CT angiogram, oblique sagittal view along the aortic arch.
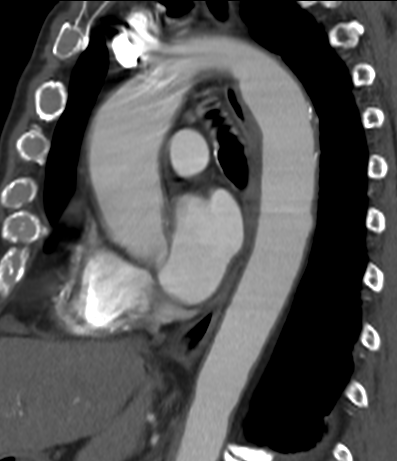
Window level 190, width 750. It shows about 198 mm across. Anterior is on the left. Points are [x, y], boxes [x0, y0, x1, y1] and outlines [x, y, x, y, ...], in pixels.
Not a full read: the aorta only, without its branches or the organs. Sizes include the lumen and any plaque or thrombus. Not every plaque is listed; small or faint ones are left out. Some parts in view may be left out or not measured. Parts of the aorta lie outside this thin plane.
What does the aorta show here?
Aorta from the ascending part to the diaphragm outline [210, 30, 267, 50, 307, 95, 319, 133, 316, 204, 297, 279, 242, 388, 217, 460, 175, 460, 199, 365, 253, 251, 261, 186, 255, 118, 237, 96, 239, 81, 228, 69, 204, 69, 174, 112, 153, 174, 93, 181, 88, 153, 97, 111, 142, 72, 150, 48]: slightly wide in the ascending part (borderline), with no dissection or stenosis, up to about 36 mm wide on this picture. Non-calcified plaque or thrombus: [210, 34]; [314, 202]; outline [313, 118, 319, 133, 316, 145, 314, 144, 314, 130, 311, 126]. Wall calcification: [310, 110].